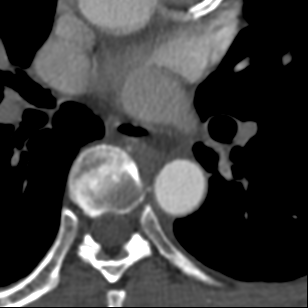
CT angiography of the chest, axial slice.
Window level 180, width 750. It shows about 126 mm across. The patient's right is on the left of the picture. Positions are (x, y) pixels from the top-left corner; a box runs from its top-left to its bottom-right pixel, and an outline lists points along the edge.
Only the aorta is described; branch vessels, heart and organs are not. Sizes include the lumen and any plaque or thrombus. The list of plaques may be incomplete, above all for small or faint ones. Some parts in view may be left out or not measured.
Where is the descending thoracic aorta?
Outline (176, 160) (193, 163) (204, 179) (201, 197) (185, 212) (168, 212) (156, 199) (156, 178) (167, 164).
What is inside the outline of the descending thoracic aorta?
Patent lumen: near 350 HU.
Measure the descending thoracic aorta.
22 x 20 mm.
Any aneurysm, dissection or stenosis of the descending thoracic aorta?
Not aneurysmal, dissected or narrowed.